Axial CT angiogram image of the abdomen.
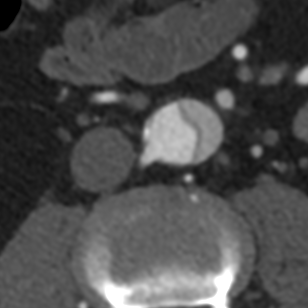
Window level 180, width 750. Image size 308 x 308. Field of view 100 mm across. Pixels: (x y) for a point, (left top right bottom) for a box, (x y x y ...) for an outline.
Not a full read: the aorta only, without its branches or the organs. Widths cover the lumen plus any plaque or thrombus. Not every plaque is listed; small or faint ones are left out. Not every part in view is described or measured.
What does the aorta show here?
Abdominal aorta (140 102 219 163): dissected, with a true and a false lumen, measuring 26 by 20 mm. True lumen: (173 139), along the right wall, about 350 HU. False lumen: (207 123), on the left side, near 230 HU.